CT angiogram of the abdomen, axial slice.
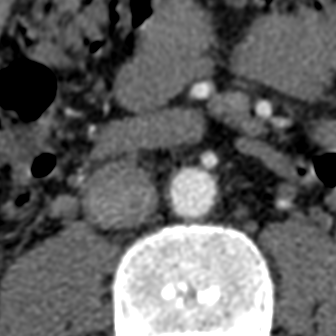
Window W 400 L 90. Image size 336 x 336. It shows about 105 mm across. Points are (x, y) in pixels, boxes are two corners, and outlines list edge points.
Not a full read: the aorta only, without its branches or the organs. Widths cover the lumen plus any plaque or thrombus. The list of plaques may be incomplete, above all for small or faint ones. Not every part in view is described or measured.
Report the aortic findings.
[{"segment": "abdominal aorta", "location": "outline (185, 169) (203, 171) (214, 183) (211, 204) (200, 215) (181, 215) (172, 200) (172, 182)", "finding": "normal", "size": "about 14 mm across"}]